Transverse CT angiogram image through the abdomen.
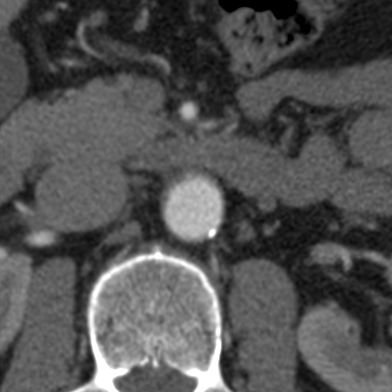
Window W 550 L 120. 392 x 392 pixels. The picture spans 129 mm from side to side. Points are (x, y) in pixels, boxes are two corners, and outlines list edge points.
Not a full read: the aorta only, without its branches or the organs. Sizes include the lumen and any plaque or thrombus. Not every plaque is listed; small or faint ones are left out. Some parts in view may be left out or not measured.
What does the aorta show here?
Abdominal aorta outline (189, 175) (200, 175) (218, 183) (222, 220) (209, 237) (183, 239) (164, 218) (168, 191): not aneurysmal, dissected or narrowed, measuring 22 by 19 mm. Calcified plaque: (212, 232), on the left posterior side.